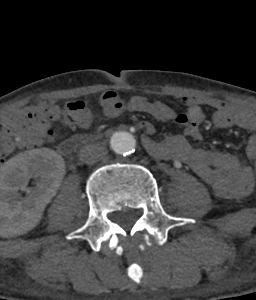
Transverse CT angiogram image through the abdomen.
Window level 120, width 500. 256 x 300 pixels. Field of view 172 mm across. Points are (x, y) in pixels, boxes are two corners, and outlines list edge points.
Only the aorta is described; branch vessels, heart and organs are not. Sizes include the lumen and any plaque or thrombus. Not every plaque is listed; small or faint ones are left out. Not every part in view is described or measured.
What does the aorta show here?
Abdominal aorta (111, 132)-(134, 154): single lumen, without aneurysm or stenosis, measuring 17 by 15 mm. Calcified plaque: (125, 154), along the left posterior wall.